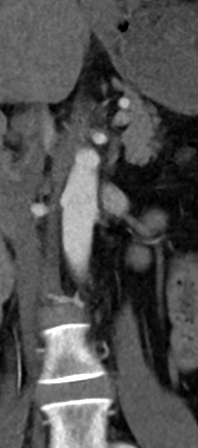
Coronal CT angiogram reformat of the abdominal aorta.
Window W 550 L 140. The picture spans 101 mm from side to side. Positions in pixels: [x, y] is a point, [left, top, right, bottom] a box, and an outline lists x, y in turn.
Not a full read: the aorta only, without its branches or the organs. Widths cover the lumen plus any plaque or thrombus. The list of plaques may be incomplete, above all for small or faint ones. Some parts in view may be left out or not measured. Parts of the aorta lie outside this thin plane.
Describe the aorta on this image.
Abdominal aorta: [61, 150, 98, 268]
- finding: single lumen, without aneurysm or stenosis
- size: up to about 17 mm wide on this picture